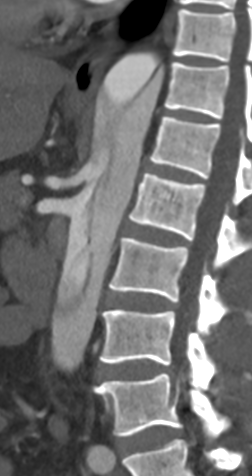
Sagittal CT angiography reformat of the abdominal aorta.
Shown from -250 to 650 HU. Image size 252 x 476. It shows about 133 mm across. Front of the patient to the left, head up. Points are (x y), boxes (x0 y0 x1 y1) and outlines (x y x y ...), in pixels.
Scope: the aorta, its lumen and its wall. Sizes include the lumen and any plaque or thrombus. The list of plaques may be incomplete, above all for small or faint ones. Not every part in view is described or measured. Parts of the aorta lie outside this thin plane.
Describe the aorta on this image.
Aorta from the diaphragm to the abdominal part outline (138 54 151 55 162 69 160 85 142 137 130 197 109 245 93 325 77 365 72 370 65 370 53 356 52 327 67 255 71 224 69 214 73 199 86 186 80 179 81 170 96 149 95 118 106 76 121 59): dissection, greatest width here about 28 mm. True lumen: (73 332); (75 268); (125 79). False lumen: (97 134); (100 120); (130 134).